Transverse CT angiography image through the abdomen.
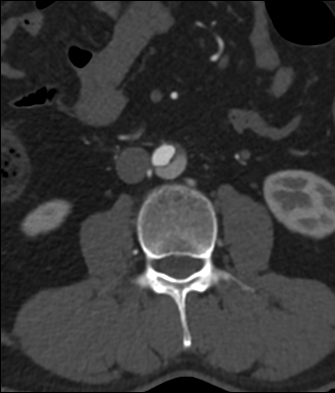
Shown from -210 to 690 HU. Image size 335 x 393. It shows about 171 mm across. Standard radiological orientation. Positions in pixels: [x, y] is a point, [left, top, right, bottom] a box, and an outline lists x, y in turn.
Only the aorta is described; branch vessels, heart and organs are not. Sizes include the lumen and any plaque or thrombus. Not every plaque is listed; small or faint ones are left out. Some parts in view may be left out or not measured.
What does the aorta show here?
[{"segment": "abdominal aorta", "location": "[152, 144, 185, 177]", "finding": "dissection, with two lumens", "size": "18 x 17 mm", "true lumen": "[159, 158], on the right anterior side", "false lumen": "[175, 168], along the left posterior wall, near 210 HU", "non-calcified wall material": "[180, 152], on the left anterior side"}]